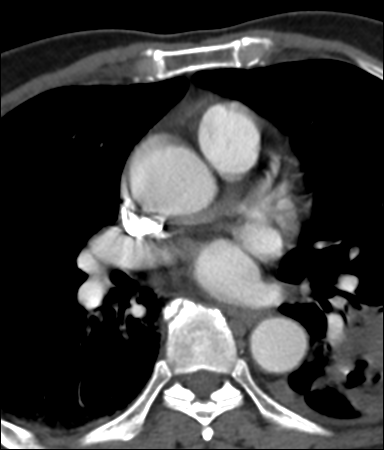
CT angiogram of the chest, axial slice.
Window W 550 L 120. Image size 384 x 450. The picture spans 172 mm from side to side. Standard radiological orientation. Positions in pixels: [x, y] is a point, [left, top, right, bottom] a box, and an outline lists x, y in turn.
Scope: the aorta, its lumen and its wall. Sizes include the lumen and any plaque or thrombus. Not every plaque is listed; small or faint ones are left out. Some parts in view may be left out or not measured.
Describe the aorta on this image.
Descending thoracic aorta: outline [273, 318, 290, 321, 302, 330, 305, 339, 305, 347, 300, 358, 291, 368, 282, 371, 269, 371, 264, 368, 254, 358, 252, 351, 254, 330, 263, 321]
- finding: no aneurysm, dissection or stenosis
- size: about 24 mm across
- patent lumen: about 250 HU